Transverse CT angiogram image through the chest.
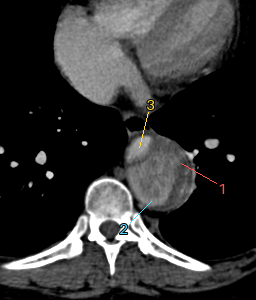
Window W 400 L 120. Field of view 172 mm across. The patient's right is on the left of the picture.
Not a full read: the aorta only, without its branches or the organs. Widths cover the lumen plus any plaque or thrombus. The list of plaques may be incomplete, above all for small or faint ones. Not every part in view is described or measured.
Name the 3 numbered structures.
1. Non-calcified wall material in the descending thoracic aorta.
2. False lumen of the descending thoracic aorta.
3. True lumen of the descending thoracic aorta.
Dissection of the descending thoracic aorta.